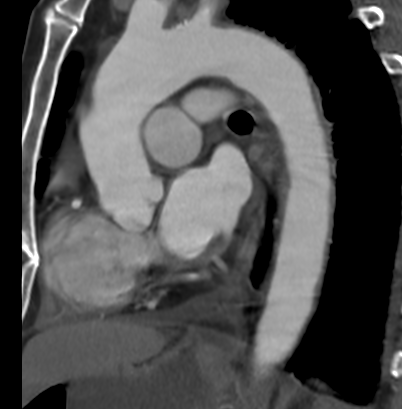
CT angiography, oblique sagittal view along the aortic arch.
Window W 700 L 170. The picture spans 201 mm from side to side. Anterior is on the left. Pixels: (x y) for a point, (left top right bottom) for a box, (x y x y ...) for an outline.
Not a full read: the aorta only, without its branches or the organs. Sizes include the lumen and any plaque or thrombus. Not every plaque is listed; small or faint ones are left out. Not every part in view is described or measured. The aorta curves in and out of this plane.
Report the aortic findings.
Aorta from the ascending part to the descending thoracic part: outline (204 19 216 29 261 36 296 61 328 164 327 230 310 310 291 347 266 367 256 360 257 338 277 268 291 174 284 139 265 104 226 75 195 75 155 103 139 125 148 173 90 173 81 140 97 75 126 29 169 29)
- finding: slightly wide in the ascending part (borderline), with no dissection or stenosis
- size: up to about 36 mm wide on this picture